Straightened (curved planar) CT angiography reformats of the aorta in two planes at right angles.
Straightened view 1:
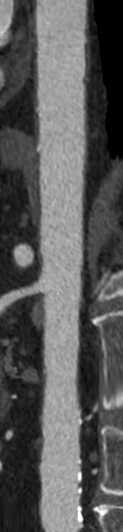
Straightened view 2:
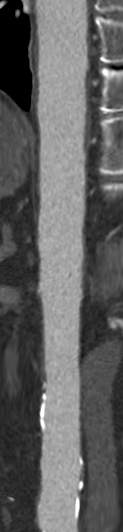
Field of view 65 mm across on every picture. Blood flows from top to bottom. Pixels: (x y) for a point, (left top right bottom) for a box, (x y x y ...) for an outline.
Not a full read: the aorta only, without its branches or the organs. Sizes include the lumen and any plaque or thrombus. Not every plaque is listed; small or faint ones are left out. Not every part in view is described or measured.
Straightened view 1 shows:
Aorta from the descending thoracic part to the abdominal part outline (37 0 86 1 83 30 88 50 84 52 81 80 86 102 82 265 75 374 81 417 78 484 84 524 78 531 45 531 40 507 46 313 45 295 29 287 39 282 43 271): single lumen, without aneurysm or stenosis, greatest width here about 25 mm. Calcified plaque: (79 461); (79 475); (79 490); (80 421); (80 518).
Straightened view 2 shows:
Aorta from the descending thoracic part to the abdominal part outline (37 0 85 0 86 7 85 183 77 355 78 453 83 458 83 472 76 531 41 531 37 515 43 487 40 408 47 379 44 310 38 291 41 136): not aneurysmal, dissected or narrowed, greatest width here about 26 mm. Calcified plaque: (42 412); (77 506); (80 461).
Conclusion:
No aneurysm, dissection or stenosis here. Aortic wall calcification.